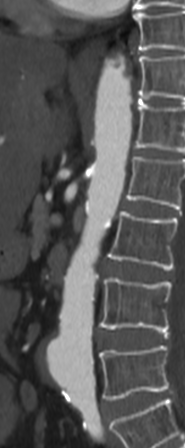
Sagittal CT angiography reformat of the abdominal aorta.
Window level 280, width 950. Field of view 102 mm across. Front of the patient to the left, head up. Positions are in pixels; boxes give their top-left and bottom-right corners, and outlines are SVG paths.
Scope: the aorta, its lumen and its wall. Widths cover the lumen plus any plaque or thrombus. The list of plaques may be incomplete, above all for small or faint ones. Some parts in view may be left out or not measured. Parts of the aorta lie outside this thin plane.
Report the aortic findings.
Aorta from the diaphragm to the abdominal part outline M104 61H123L130 69L131 133L123 167L122 190L110 229L104 232L98 243L97 271L92 274L72 265L71 259L82 242L87 221L83 209L88 199L90 180L83 175L96 156L90 142L95 135L96 99Z: no aneurysm, dissection or stenosis, greatest width here about 20 mm. Calcified plaque: (x=87, y=208); (x=88, y=172); (x=107, y=224).
Abdominal aorta outline M70 263L99 278L94 282L91 339L94 399L98 413H82L69 404L61 393L46 383L35 364V353L43 339L60 329L59 314L65 287L62 278Z: aneurysmal dilatation, up to about 30 mm wide on this picture. Non-calcified wall material: outline M56 330L59 331L58 335L50 340L47 345V363L51 376L61 389L60 392L46 383L35 364L36 353L41 342L45 337H50Z. Calcified plaque: (x=67, y=397).